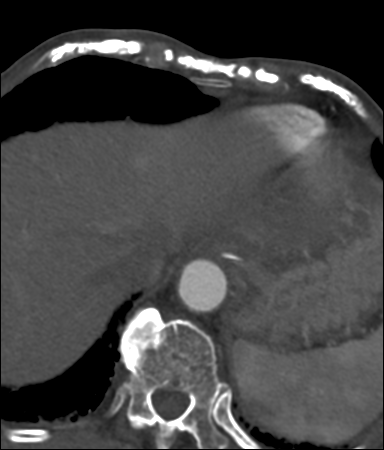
Axial CT angiogram image of the aorta.
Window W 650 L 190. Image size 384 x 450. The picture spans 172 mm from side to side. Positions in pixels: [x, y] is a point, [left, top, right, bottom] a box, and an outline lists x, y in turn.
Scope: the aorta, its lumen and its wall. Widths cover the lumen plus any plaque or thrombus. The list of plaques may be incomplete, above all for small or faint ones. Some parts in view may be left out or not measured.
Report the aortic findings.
[{"segment": "aorta", "location": "[176, 260, 230, 314]", "finding": "single lumen, without aneurysm or stenosis", "size": "measuring 25 by 25 mm", "lumen": "[202, 286], near 280 HU", "non-calcified plaque or thrombus": "outline [227, 283, 230, 283, 227, 300, 221, 308, 210, 312, 210, 309, 224, 297], along the left posterior wall, near 70 HU"}]